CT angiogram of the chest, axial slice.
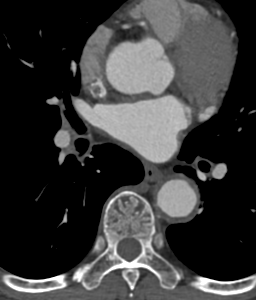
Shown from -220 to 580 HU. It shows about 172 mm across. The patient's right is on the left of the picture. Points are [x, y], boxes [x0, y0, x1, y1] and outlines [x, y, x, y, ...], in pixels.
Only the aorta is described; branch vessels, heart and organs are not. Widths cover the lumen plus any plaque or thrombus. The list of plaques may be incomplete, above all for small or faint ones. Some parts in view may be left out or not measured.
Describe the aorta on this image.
Proximal ascending aorta: [106, 39, 173, 93]
- finding: wider than usual
- size: diameter about 41 mm
- lumen: near 320 HU
Descending thoracic aorta: [154, 175, 198, 221]
- finding: wider than usual
- size: measuring 32 by 30 mm
- lumen: [176, 198], near 310 HU
- non-calcified plaque or thrombus: [160, 211], nearly circumferential